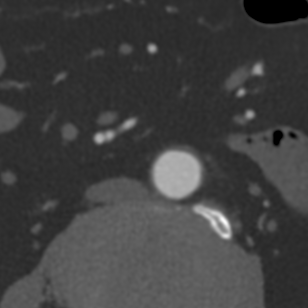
Axial CT angiogram image of the abdomen.
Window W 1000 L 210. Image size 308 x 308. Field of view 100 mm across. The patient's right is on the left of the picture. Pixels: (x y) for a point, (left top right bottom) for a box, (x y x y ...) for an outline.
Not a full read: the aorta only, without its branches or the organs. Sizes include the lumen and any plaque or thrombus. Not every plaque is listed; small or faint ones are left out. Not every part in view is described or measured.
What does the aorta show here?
Abdominal aorta (152 150 200 199): single lumen, without aneurysm or stenosis, measuring 16 by 16 mm. Patent lumen: near 380 HU.